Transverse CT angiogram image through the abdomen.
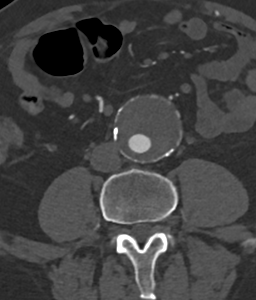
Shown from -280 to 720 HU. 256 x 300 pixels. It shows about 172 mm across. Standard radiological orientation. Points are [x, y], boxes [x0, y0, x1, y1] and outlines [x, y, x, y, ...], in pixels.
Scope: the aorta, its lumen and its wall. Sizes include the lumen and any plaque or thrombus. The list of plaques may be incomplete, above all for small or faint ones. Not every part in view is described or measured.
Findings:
Abdominal aorta outline [140, 95, 156, 95, 167, 100, 178, 112, 181, 122, 181, 136, 172, 152, 168, 156, 164, 156, 154, 161, 146, 159, 134, 161, 125, 156, 121, 152, 120, 144, 113, 138, 113, 129, 116, 125, 118, 111, 127, 101]: aneurysmal dilatation, measuring 46 by 45 mm. Lumen: [139, 143], on the right posterior side, about 400 HU. Non-calcified wall material: [153, 119], near 40 HU. Wall calcification: [115, 131], along the right wall; [167, 154], along the left posterior wall.
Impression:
Aneurysm of the abdominal aorta. Calcified and non-calcified wall material.